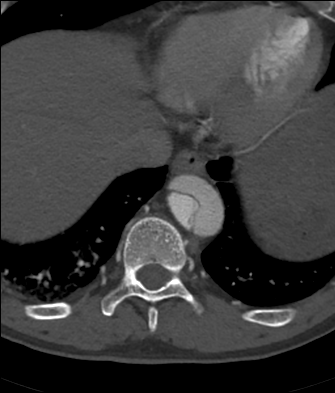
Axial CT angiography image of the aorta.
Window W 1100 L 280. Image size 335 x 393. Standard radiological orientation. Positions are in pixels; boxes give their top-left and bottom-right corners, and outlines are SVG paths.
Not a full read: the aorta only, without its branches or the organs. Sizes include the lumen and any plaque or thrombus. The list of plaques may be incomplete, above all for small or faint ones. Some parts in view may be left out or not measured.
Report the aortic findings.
Aorta x1=168 y1=176 x2=223 y2=236: dissection, with two lumens. True lumen: outline M176 191L182 194L193 208L194 223L193 227L188 230L177 220L168 205V196Z, along the right wall, near 430 HU. False lumen: (x=209, y=215), near 320 HU.